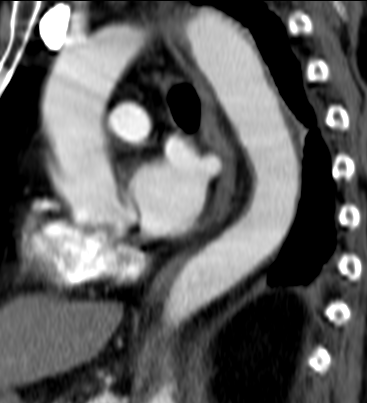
CT angiogram, oblique sagittal view along the aortic arch.
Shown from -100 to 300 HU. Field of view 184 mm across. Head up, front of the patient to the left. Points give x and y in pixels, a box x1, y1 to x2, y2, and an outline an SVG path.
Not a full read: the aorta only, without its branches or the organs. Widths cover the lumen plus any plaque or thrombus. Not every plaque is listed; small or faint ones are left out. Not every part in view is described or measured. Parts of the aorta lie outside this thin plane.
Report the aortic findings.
Ascending aorta outline M111 28H129L140 35L138 46L104 98L99 115L101 149L112 176L116 203L114 209H73L54 179L61 174V165L44 116L47 88L61 52L59 48L67 35L83 33L92 38Z: single lumen, without aneurysm or stenosis, up to about 30 mm wide on this picture.
Aorta from the arch to the descending thoracic part outline M204 12L219 15L233 25L257 58L291 143L297 186L287 228L271 251L232 284L173 321L168 314L171 292L185 265L246 217L258 183V173L248 148L217 91L199 66L187 34L188 25Z: single lumen, without aneurysm or stenosis, greatest width here about 26 mm.